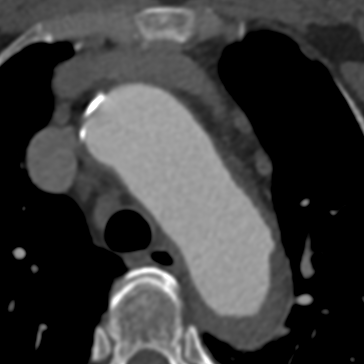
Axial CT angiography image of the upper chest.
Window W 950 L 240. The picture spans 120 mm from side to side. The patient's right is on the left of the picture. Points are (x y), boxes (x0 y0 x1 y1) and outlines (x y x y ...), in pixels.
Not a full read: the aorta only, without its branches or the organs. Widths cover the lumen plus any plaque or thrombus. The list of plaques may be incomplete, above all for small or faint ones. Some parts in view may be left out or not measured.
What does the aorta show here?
Aortic arch outline (103 77 154 86 180 102 208 136 233 182 269 219 287 272 287 295 281 321 266 338 250 344 232 342 195 315 183 291 181 250 122 177 80 139 84 112): not aneurysmal, dissected or narrowed, cut lengthwise, about 34 mm wide. Non-calcified wall material: outline (272 251 277 251 287 272 287 295 279 325 266 338 250 344 232 342 210 330 185 299 183 272 188 271 204 303 220 316 251 316 260 309 270 287). Calcified plaque: (91 107).